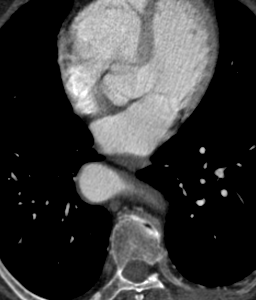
CT angiography of the chest, axial slice.
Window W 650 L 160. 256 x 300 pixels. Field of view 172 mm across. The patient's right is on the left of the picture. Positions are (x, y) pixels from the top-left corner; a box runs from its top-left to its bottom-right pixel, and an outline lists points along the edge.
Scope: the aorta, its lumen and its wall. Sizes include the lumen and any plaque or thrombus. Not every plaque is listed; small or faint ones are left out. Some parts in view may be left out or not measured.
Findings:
Descending aorta (77, 165)-(123, 201): not aneurysmal, dissected or narrowed, 30 x 24 mm. Contrast-filled lumen: near 300 HU.
Conclusion:
No aneurysm, dissection or stenosis here.